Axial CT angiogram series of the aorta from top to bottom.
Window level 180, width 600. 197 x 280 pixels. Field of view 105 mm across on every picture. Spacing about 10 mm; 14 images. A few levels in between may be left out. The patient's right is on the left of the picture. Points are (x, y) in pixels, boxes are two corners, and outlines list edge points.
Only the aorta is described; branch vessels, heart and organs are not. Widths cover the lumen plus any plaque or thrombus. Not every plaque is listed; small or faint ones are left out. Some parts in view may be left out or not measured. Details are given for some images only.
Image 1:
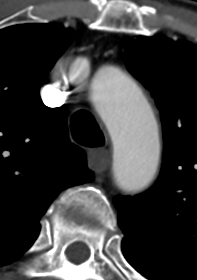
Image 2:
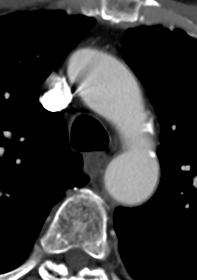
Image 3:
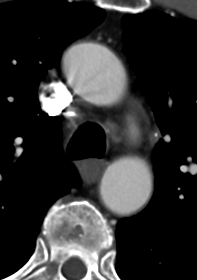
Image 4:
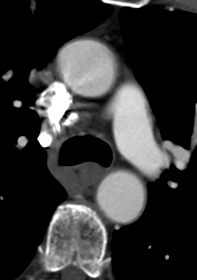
Image 1. Aortic arch (89, 65)-(160, 191): single lumen, without aneurysm or stenosis, seen along its length, about 26 mm in width.
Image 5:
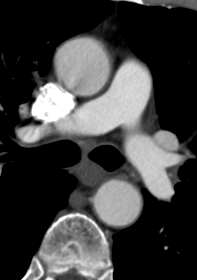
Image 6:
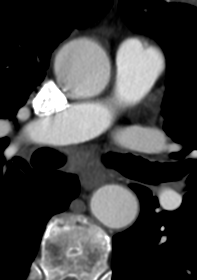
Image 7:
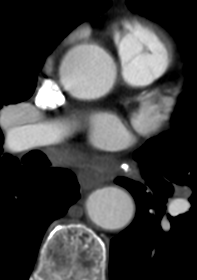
Image 6. Ascending aorta (54, 38)-(109, 98): not aneurysmal, dissected or narrowed, 33 x 30 mm. Descending aorta (90, 185)-(137, 228): not aneurysmal, dissected or narrowed, about 25 mm across.
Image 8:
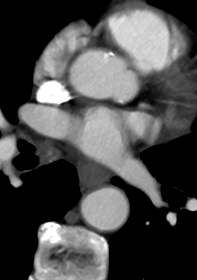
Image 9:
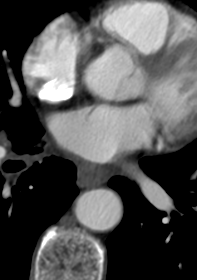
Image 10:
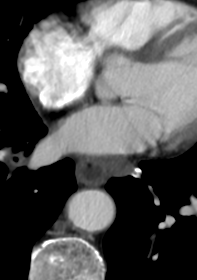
Image 10. Descending aorta (64, 190)-(113, 231): not aneurysmal, dissected or narrowed, measuring 27 by 22 mm.
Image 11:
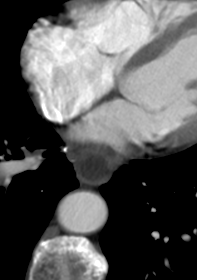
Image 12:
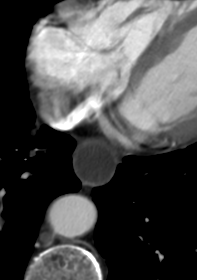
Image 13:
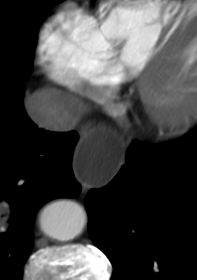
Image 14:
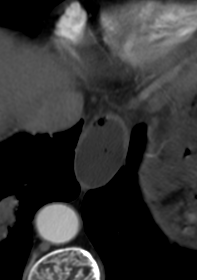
Image 14. Aorta (36, 203)-(78, 243): no aneurysm, dissection or stenosis, 23 x 22 mm.
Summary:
No aneurysm, dissection or stenosis on these images. Atherosclerosis, with calcified and non-calcified wall material.